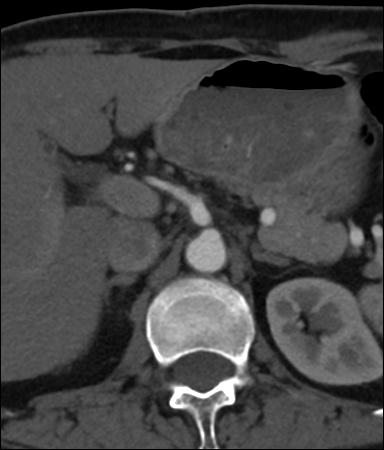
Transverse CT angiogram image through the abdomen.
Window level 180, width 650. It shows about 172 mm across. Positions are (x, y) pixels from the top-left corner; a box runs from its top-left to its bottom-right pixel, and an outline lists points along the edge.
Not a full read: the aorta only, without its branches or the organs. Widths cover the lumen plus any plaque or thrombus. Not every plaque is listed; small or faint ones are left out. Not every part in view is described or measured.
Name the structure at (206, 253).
Lumen of the abdominal aorta.
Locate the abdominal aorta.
(188, 236)-(224, 270).
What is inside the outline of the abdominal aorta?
Lumen: near 280 HU.
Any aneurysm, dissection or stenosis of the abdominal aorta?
Not aneurysmal, dissected or narrowed.
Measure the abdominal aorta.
Measuring 17 by 16 mm.